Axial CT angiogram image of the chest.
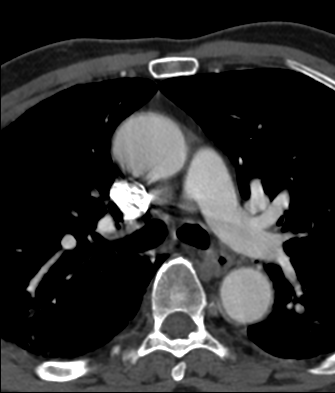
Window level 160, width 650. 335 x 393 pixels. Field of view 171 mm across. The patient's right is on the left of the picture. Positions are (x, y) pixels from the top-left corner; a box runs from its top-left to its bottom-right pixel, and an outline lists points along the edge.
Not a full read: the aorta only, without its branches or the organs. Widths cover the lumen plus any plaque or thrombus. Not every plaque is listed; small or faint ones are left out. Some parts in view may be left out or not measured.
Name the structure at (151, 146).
Lumen of the ascending aorta.
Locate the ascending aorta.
(114, 114)-(185, 180).
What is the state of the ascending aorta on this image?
Borderline calibre; not dissected or narrowed.
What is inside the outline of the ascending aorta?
Lumen: about 240 HU.
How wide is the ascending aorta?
Measuring 37 by 33 mm.
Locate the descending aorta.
(221, 269)-(270, 321).
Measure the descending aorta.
Measuring 28 by 26 mm.
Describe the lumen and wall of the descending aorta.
Lumen: about 250 HU.
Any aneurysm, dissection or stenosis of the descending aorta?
Single lumen, without aneurysm or stenosis.